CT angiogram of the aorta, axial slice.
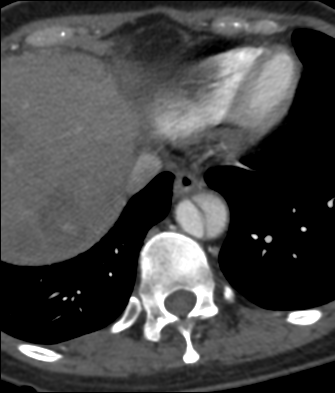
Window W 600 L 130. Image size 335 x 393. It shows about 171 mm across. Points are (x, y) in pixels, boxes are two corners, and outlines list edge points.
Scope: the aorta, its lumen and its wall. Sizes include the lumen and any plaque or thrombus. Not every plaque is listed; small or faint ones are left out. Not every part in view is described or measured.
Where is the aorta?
Outline (198, 194) (211, 195) (224, 208) (223, 226) (215, 235) (195, 236) (187, 232) (177, 219) (177, 207) (184, 200) (193, 199).
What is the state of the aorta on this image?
Dissection.
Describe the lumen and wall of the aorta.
True lumen: outline (184, 200) (188, 200) (201, 214) (203, 219) (202, 236) (195, 236) (187, 232) (178, 221) (177, 207), on the right side, about 270 HU. False lumen: outline (198, 194) (211, 195) (224, 208) (223, 226) (214, 235) (207, 233) (204, 223) (206, 213) (195, 199), on the left side, about 230 HU.
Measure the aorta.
25 x 22 mm.